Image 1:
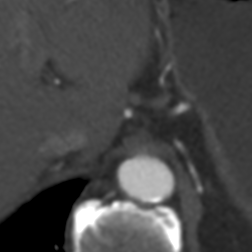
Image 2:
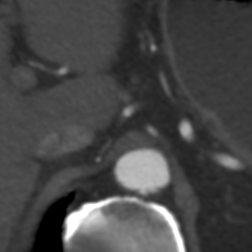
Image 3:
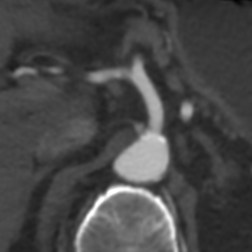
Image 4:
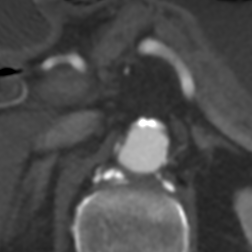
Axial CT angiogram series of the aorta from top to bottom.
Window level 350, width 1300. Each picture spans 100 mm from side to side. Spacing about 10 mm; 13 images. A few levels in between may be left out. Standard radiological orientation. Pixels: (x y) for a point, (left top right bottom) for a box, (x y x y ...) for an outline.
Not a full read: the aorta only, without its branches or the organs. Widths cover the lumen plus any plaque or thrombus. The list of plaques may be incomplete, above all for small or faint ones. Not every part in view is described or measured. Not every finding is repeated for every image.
Image 3. Aorta (116 128 167 181): no aneurysm, dissection or stenosis, about 19 mm wide, cut at a slant. Wall calcification: (162 139), on the left anterior side.
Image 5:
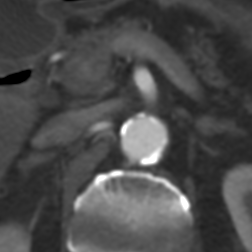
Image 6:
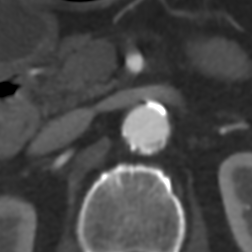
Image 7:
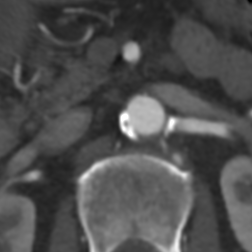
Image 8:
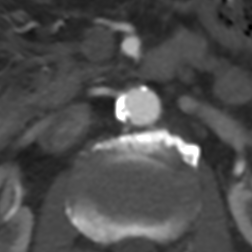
Image 5. Aorta (121 111 167 164): no aneurysm, dissection or stenosis, 22 x 18 mm. Contrast-filled lumen: (144 137). Wall calcification: (124 128), along the right anterior wall; (152 159), on the left posterior side.
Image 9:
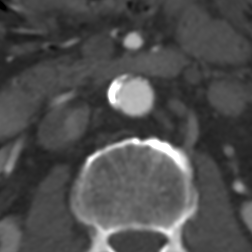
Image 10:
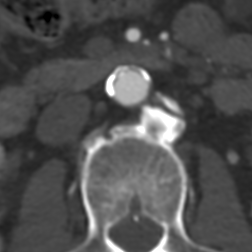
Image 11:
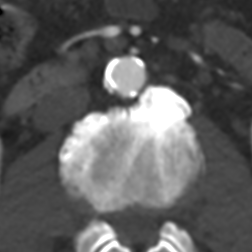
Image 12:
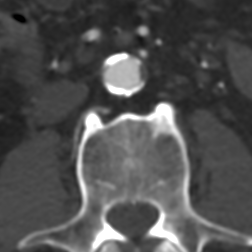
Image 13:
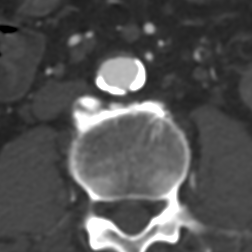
Image 12. Abdominal aorta (104 50 142 95): no aneurysm, dissection or stenosis, 19 x 16 mm. Contrast-filled lumen: (124 74). Wall calcification: (117 57), on the anterior side; (118 91), along the posterior wall.
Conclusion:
No aneurysm, dissection or stenosis on these images. Atherosclerosis, with aortic wall calcification.